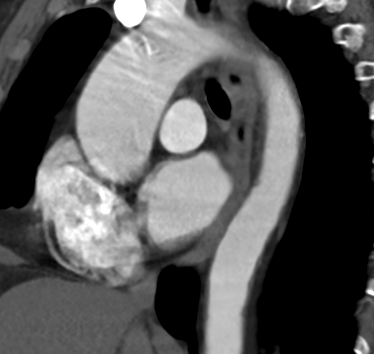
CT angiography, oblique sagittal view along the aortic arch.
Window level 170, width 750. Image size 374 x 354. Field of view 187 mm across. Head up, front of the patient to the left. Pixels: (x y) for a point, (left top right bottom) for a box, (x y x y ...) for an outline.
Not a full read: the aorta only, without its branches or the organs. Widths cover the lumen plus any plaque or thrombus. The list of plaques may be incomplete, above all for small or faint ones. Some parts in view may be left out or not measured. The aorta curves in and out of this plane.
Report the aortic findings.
Aorta from the ascending part to the arch outline (148 0 182 2 184 14 224 39 228 51 225 46 224 51 206 57 179 79 153 130 151 147 138 175 133 179 114 179 113 173 102 172 90 164 78 135 77 107 102 58 124 35 143 30 140 20): mildly dilated, greatest width here about 40 mm.
Aorta from the descending thoracic part to the diaphragm outline (261 59 268 62 285 82 298 115 294 164 284 202 258 254 261 263 253 268 247 281 240 310 239 353 207 353 210 274 217 248 253 189 259 185 264 166 268 88 264 86 264 75 261 75): not aneurysmal, dissected or narrowed, greatest width here about 20 mm.